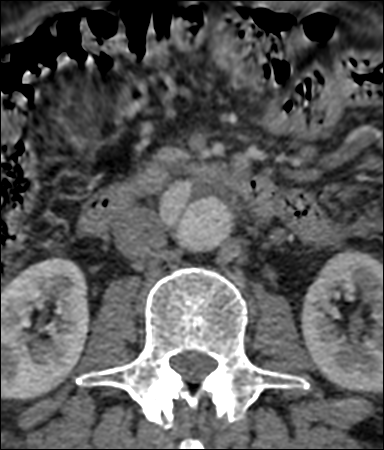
CT angiography of the abdomen, axial slice.
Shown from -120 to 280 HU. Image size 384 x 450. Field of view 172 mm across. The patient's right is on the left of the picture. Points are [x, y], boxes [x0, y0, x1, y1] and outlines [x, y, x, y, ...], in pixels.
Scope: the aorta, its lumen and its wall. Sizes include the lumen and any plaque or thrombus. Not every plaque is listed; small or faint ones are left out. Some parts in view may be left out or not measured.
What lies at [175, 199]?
True lumen of the abdominal aorta.
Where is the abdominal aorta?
Outline [177, 182, 209, 183, 227, 198, 230, 206, 230, 230, 216, 245, 202, 249, 189, 248, 179, 241, 174, 228, 162, 219, 164, 193].
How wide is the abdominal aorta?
Measuring 34 by 29 mm.
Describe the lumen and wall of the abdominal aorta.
True lumen: outline [177, 182, 190, 183, 189, 196, 177, 212, 173, 224, 167, 224, 161, 217, 162, 198, 171, 186, 177, 185], along the right anterior wall, about 120 HU. False lumen: outline [208, 197, 216, 198, 230, 213, 229, 231, 210, 248, 206, 245, 202, 249, 189, 248, 177, 237, 180, 219, 189, 204], on the left posterior side, about 130 HU.
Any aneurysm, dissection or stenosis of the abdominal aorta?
Dissection.